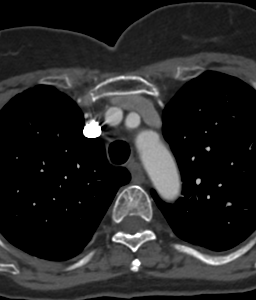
Axial CT angiography image of the upper chest.
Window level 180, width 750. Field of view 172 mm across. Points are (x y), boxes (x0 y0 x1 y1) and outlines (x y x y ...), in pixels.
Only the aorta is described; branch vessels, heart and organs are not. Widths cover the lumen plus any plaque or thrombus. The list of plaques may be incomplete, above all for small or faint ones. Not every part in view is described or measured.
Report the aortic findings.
Aortic arch: outline (140 136 155 138 170 156 177 176 177 191 172 196 165 196 162 194 149 174 143 160 142 150 138 143 138 138)
- finding: no aneurysm, dissection or stenosis
- size: seen along its length, about 18 mm in width
- contrast-filled lumen: near 300 HU